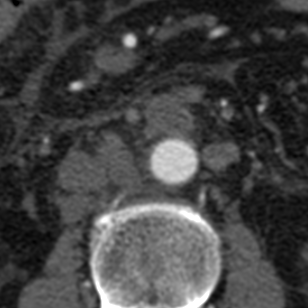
Axial CT angiogram image of the abdomen.
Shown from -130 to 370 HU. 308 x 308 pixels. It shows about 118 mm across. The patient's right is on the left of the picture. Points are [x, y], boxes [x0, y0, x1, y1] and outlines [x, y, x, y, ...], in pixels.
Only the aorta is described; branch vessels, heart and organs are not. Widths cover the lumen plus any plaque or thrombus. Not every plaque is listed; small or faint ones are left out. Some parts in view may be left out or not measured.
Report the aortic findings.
Abdominal aorta [150, 136, 197, 184]: not aneurysmal, dissected or narrowed, measuring 19 by 18 mm. Patent lumen: about 260 HU.